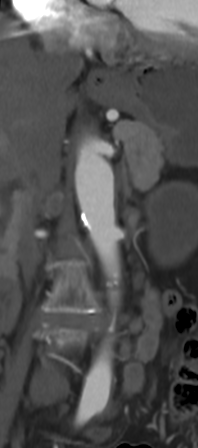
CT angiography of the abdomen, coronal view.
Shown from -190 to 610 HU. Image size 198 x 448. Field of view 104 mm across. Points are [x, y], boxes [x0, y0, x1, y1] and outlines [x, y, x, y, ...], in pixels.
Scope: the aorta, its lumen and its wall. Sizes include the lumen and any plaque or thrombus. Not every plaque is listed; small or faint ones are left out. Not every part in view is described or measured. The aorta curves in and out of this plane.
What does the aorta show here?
Abdominal aorta: [72, 129, 117, 264]
- finding: no aneurysm, dissection or stenosis
- size: cut off-center by this plane
- non-calcified plaque or thrombus: outline [84, 129, 101, 131, 102, 139, 91, 142, 89, 140, 82, 149, 74, 149, 78, 132], about 110 HU
- calcified plaque: [83, 217]
Abdominal aorta: [82, 360, 109, 405]
- finding: no aneurysm, dissection or stenosis
- size: greatest width here about 12 mm